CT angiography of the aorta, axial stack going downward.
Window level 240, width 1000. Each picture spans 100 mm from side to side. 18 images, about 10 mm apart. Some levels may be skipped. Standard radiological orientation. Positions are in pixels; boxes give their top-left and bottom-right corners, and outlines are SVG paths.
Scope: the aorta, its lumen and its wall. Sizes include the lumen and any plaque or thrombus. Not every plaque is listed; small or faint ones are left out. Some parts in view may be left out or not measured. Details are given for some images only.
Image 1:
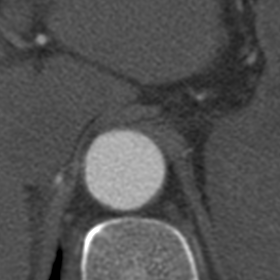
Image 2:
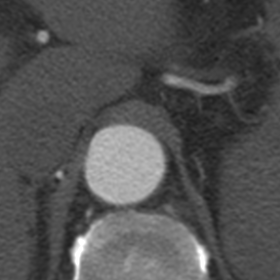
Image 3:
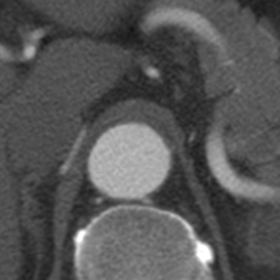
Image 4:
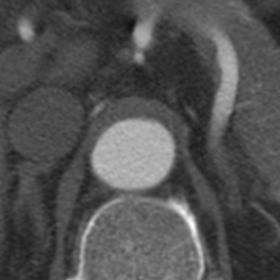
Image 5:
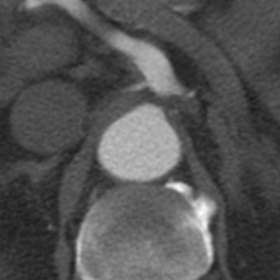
Image 5. Aorta x1=100 y1=108 x2=179 y2=180: no aneurysm, dissection or stenosis, about 27 mm across.
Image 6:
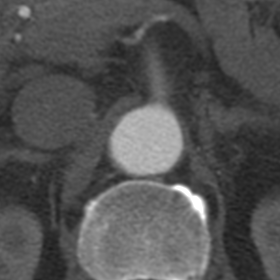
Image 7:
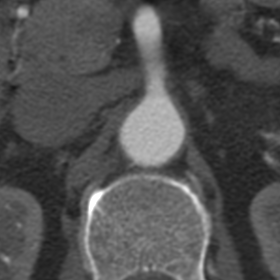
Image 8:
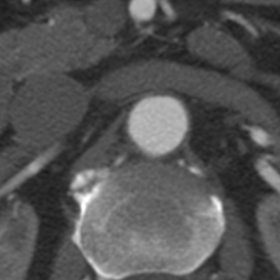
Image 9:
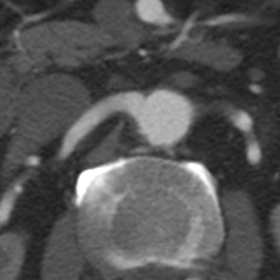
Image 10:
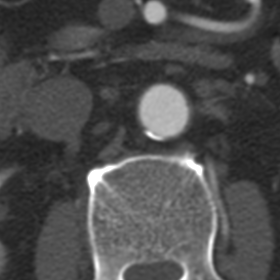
Image 9. Abdominal aorta x1=132 y1=91 x2=191 y2=145: not aneurysmal, dissected or narrowed, about 20 mm across.
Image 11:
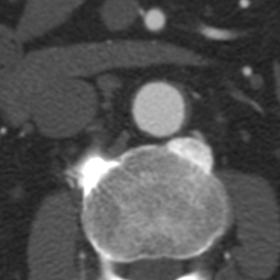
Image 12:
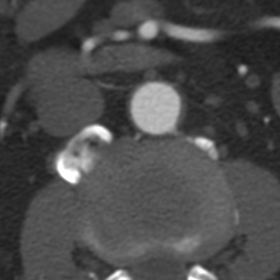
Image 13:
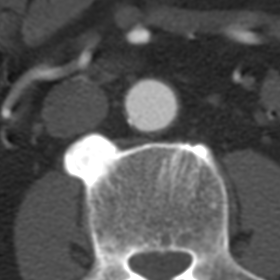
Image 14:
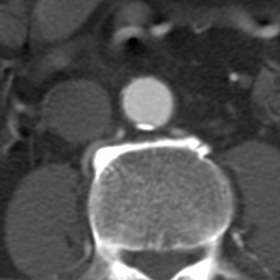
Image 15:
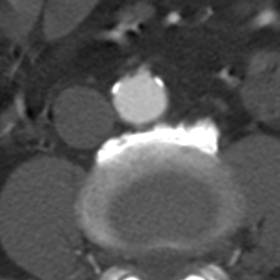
Image 11. Abdominal aorta x1=133 y1=80 x2=191 y2=137: no aneurysm, dissection or stenosis, diameter about 21 mm. Non-calcified plaque or thrombus: (x=187, y=108), on the left side.
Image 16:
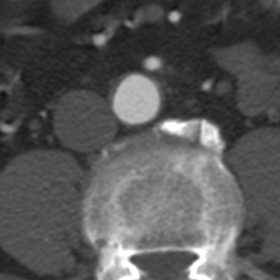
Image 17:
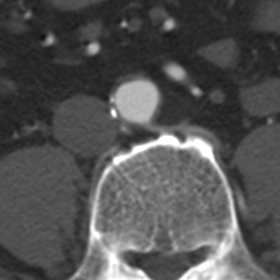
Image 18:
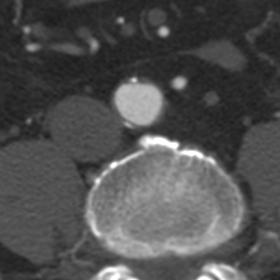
Image 17. Abdominal aorta x1=107 y1=74 x2=159 y2=128: not aneurysmal, dissected or narrowed, 20 x 19 mm. Patent lumen: (x=136, y=98). Non-calcified plaque or thrombus: (x=129, y=78), on the anterior side; (x=130, y=124), on the posterior side. Calcified plaque: (x=113, y=112), on the right posterior side.
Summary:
Mild dilatation of the aorta, seen on image 2. No dissection or stenosis on these images. Atherosclerosis, with calcified and non-calcified wall material.